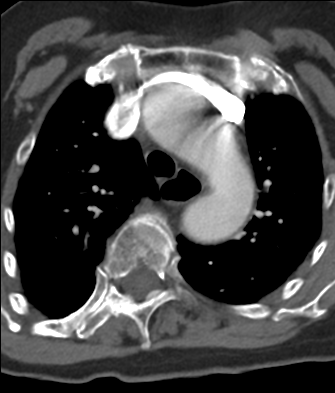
Transverse CT angiography image through the upper chest.
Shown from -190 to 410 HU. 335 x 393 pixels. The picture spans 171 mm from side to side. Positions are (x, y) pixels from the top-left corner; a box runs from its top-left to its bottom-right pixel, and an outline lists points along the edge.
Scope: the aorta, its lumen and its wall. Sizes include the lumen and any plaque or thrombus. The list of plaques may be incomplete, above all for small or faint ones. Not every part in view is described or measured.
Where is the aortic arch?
Outline (168, 84) (190, 86) (205, 97) (203, 105) (188, 114) (189, 127) (195, 130) (205, 123) (222, 121) (233, 132) (236, 148) (251, 177) (251, 208) (243, 223) (223, 239) (198, 240) (187, 232) (183, 214) (199, 198) (211, 193) (207, 176) (145, 130) (143, 113) (148, 90).
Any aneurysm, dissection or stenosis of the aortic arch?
Single lumen, without aneurysm or stenosis.
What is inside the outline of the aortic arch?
Lumen: about 240 HU.
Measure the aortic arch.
Seen along its length, about 25 mm in width.